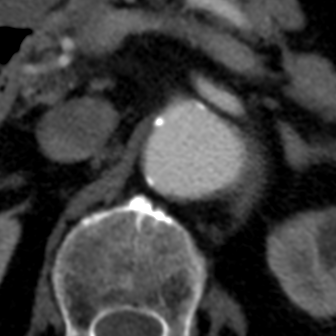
Axial CT angiography image of the aorta.
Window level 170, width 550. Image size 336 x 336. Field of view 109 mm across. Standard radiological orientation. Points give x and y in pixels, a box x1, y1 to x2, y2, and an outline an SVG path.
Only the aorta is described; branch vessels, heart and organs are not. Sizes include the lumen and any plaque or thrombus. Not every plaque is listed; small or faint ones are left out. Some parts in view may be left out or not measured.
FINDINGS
Aorta x1=143 y1=100 x2=247 y2=199: aneurysm, 35 x 31 mm. Non-calcified plaque or thrombus: (x=224, y=190), on the left posterior side. Calcified plaque: (x=150, y=181), on the right posterior side; (x=159, y=121), on the right anterior side.
Impression:
Aneurysm of the aorta. Calcified plaque and non-calcified plaque or thrombus.